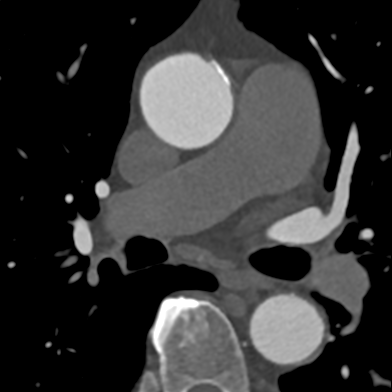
Axial CT angiography image of the chest.
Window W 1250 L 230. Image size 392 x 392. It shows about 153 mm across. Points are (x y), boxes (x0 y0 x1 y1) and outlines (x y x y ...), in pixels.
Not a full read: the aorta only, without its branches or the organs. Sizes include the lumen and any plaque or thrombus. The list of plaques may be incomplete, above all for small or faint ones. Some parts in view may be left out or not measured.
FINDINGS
Proximal ascending aorta (140 54 232 147): borderline calibre; not dissected or narrowed, measuring 38 by 36 mm. Calcified plaque: (225 79), on the left anterior side.
Descending aorta (251 295 322 363): no aneurysm, dissection or stenosis, about 27 mm across.
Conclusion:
Borderline calibre of the proximal ascending aorta. Aortic wall calcification.